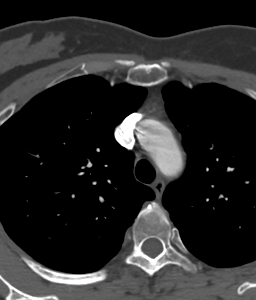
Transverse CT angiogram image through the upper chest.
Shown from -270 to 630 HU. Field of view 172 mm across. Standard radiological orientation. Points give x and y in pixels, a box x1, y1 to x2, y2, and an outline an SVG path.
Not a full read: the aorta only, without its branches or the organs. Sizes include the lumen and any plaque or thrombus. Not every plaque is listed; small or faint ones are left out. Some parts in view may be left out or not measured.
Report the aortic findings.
[{"segment": "aortic arch", "location": "outline M145 119L155 120L170 131L181 156V168L175 174H164L156 164L151 153L142 146L133 133L135 125L139 121Z", "finding": "not aneurysmal, dissected or narrowed", "size": "cut lengthwise, about 20 mm wide"}]